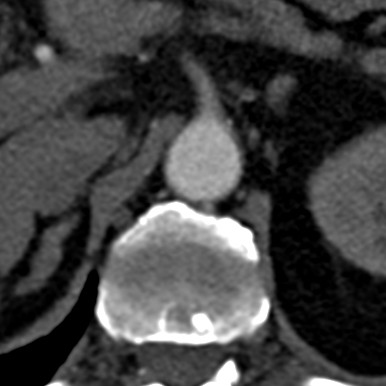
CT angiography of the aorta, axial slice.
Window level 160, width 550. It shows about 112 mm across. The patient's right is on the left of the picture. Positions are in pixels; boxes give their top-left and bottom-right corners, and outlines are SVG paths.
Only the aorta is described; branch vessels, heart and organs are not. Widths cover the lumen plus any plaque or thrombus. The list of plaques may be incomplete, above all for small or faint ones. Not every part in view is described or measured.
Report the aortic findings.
Aorta outline M224 125L238 130V172L234 183L212 198L184 195L168 179L170 149L187 127Z: no aneurysm, dissection or stenosis, measuring 24 by 21 mm. Patent lumen: about 230 HU.